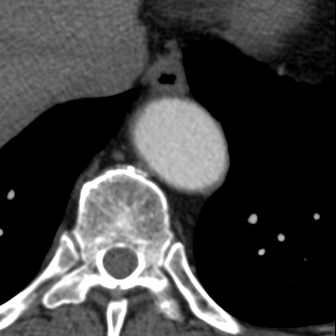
Axial CT angiogram image of the chest.
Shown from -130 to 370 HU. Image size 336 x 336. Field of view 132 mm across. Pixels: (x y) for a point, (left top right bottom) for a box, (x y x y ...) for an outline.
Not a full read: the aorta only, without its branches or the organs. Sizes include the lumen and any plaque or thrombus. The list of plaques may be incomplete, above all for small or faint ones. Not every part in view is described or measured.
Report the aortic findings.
Descending thoracic aorta (135 99 224 188): mildly dilated, about 31 mm wide, cut at a slant. Lumen: near 230 HU.